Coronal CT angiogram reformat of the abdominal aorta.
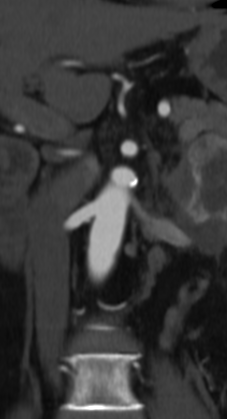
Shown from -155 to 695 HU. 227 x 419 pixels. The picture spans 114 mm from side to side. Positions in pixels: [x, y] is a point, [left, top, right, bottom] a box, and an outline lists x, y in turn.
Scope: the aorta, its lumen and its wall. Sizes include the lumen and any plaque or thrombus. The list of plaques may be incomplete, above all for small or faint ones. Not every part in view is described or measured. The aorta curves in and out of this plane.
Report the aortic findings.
Abdominal aorta outline [114, 170, 130, 170, 138, 180, 128, 191, 130, 200, 126, 207, 121, 240, 113, 261, 107, 272, 101, 277, 96, 277, 92, 274, 88, 261, 90, 234, 95, 218, 94, 200, 111, 181]: no aneurysm, dissection or stenosis, up to about 16 mm wide on this picture. Wall calcification: [134, 182].